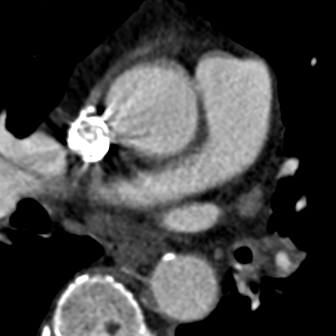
Axial CT angiogram image of the chest.
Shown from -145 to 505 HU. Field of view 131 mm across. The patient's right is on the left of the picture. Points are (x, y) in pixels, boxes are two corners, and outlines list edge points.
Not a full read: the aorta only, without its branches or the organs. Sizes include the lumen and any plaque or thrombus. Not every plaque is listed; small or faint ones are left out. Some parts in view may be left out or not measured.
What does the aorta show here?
Proximal ascending aorta: outline (139, 65) (156, 65) (179, 71) (191, 83) (196, 95) (193, 136) (173, 154) (146, 154) (134, 145) (127, 145) (108, 126) (106, 100) (111, 86) (125, 72)
- finding: borderline calibre; not dissected or narrowed
- size: 37 x 34 mm
- lumen: about 280 HU
Descending thoracic aorta: outline (175, 256) (199, 259) (211, 270) (215, 280) (215, 296) (203, 318) (176, 318) (159, 308) (152, 290) (152, 277) (163, 259)
- finding: not aneurysmal, dissected or narrowed
- size: diameter about 25 mm